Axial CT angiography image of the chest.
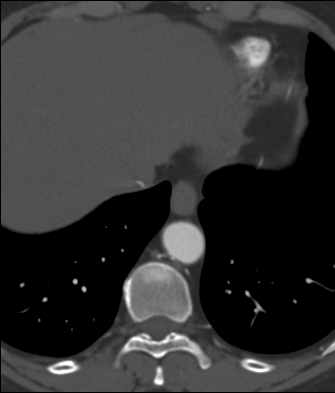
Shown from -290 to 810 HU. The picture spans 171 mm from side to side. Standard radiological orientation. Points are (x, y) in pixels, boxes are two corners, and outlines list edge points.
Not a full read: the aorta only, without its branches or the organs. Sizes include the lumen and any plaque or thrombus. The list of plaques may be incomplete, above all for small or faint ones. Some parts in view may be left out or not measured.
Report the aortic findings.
Descending thoracic aorta: (162, 221)-(203, 262)
- finding: single lumen, without aneurysm or stenosis
- size: 23 x 20 mm